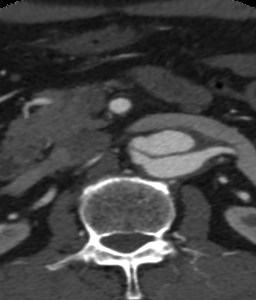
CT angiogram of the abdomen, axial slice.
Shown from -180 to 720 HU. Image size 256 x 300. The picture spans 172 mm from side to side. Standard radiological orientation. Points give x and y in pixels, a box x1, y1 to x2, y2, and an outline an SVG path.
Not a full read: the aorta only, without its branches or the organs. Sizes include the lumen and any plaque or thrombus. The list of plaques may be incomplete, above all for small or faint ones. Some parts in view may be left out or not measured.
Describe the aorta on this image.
Abdominal aorta x1=131 y1=130 x2=216 y2=177: dissection, with two lumens, cut lengthwise, about 31 mm wide. True lumen: (x=180, y=164). False lumen: outline M165 130L184 133L193 140L194 144L185 151L153 155L144 153L131 145L134 138L148 137Z, about 400 HU. Non-calcified wall material: outline M183 130H193L200 133L206 139L209 146L202 150L188 152L187 151L195 144L194 140L183 132Z.